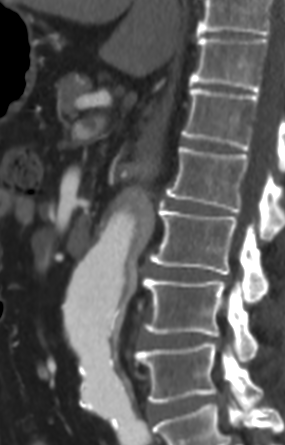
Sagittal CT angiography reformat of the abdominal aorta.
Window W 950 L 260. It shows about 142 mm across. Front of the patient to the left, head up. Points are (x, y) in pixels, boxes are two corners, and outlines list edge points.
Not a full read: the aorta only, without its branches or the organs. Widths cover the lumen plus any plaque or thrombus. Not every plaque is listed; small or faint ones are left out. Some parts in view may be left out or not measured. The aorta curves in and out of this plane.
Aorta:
Abdominal aorta outline (137, 177) (159, 178) (151, 188) (156, 208) (149, 246) (135, 257) (139, 280) (124, 302) (114, 348) (116, 371) (129, 385) (131, 416) (99, 416) (77, 405) (79, 358) (64, 343) (69, 339) (60, 314) (73, 272) (96, 240) (98, 217): dissection, up to about 30 mm wide on this picture. True lumen: (93, 298). False lumen: (134, 276); (142, 191). Non-calcified wall material: (98, 231). Wall calcification: (82, 371).
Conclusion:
Dissection of the abdominal aorta. Calcified plaque.